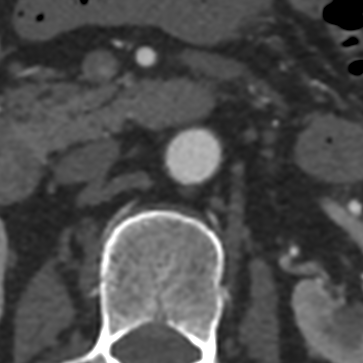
Transverse CT angiography image through the abdomen.
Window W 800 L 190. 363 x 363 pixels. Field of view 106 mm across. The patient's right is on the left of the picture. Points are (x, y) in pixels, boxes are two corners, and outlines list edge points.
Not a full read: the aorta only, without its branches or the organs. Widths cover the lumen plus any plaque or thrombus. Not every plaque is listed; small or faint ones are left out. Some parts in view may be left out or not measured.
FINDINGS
Abdominal aorta (167, 130)-(219, 182): not aneurysmal, dissected or narrowed, diameter about 16 mm.
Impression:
No aneurysm, dissection or stenosis here.